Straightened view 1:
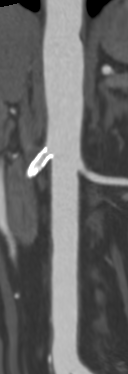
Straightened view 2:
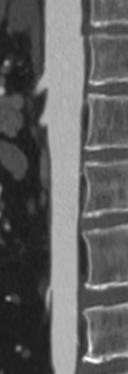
Straightened (curved planar) CT angiogram reformats of the aorta in two planes at right angles.
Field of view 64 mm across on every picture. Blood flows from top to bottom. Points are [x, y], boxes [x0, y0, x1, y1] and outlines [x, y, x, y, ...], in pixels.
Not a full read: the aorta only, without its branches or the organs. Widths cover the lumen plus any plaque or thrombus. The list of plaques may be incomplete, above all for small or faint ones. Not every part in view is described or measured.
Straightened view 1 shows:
Aorta from the diaphragm to the abdominal part [42, 0, 88, 373]: not aneurysmal, dissected or narrowed, up to about 20 mm wide on this picture. Non-calcified wall material: [82, 35], near 40 HU. Calcified plaque: [50, 156].
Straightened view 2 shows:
Aorta from the diaphragm to the abdominal part [40, 0, 85, 373]: not aneurysmal, dissected or narrowed, up to about 21 mm wide on this picture.
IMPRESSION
No aneurysm, dissection or stenosis here. Atherosclerosis, with calcified and non-calcified wall material.